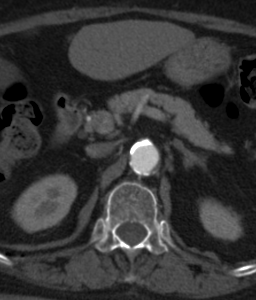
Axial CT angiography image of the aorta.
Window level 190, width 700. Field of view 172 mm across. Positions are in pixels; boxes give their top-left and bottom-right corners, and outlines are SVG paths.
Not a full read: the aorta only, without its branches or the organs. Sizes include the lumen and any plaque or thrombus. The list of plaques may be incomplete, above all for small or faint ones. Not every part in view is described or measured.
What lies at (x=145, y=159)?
Lumen of the aorta.
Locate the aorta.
x1=128 y1=139 x2=159 y2=174.
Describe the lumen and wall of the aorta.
Lumen: outline M152 145L155 149L154 154L157 160L150 169H147L141 174L139 170L132 166V162L135 159L134 156L140 148L148 150V147Z. Calcified plaque: (x=136, y=145), on the right anterior side.
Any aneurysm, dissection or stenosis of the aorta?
Single lumen, without aneurysm or stenosis.
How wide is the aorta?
Measuring 24 by 21 mm.